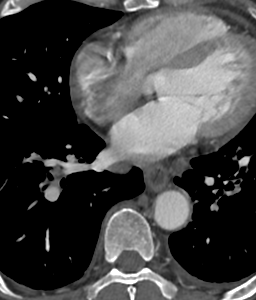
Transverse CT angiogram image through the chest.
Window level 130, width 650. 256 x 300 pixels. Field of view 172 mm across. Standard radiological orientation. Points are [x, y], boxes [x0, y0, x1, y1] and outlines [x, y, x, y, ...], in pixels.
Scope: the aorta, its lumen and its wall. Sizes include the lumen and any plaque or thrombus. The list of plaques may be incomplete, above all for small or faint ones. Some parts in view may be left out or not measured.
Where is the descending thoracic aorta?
[155, 192, 187, 228].
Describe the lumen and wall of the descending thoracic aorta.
Patent lumen: near 260 HU.
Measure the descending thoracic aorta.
Measuring 26 by 22 mm.
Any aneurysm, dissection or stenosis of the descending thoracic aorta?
Not aneurysmal, dissected or narrowed.